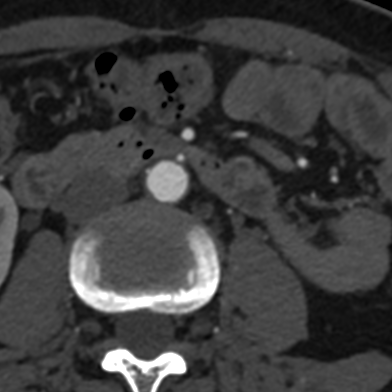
Transverse CT angiography image through the abdomen.
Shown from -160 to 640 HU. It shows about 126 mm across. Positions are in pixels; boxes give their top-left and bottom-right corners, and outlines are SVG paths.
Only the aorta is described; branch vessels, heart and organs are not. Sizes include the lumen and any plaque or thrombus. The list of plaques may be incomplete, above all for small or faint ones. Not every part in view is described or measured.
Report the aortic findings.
Abdominal aorta x1=148 y1=164 x2=184 y2=199: not aneurysmal, dissected or narrowed, about 12 mm across. Contrast-filled lumen: near 380 HU.